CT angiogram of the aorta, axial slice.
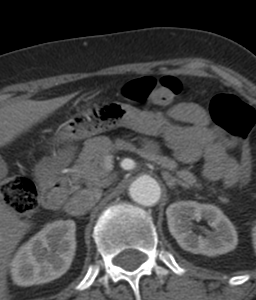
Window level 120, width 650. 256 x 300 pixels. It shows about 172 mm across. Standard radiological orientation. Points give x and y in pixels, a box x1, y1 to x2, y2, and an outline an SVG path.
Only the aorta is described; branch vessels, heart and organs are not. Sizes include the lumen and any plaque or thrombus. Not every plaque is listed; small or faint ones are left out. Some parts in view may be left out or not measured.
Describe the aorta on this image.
Aorta outline M143 175H148L152 178L160 189L158 199L150 205L137 202L130 194L131 184Z: single lumen, without aneurysm or stenosis, 21 x 19 mm.